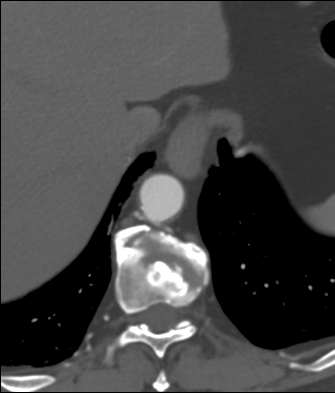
Axial CT angiography image of the aorta.
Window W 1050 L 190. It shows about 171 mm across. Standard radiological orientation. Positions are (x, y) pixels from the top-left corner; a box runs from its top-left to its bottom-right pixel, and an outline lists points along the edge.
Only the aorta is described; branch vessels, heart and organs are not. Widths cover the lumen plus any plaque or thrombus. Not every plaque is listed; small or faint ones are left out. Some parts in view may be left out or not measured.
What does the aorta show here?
Aorta (136, 174)-(182, 222): no aneurysm, dissection or stenosis, about 24 mm across. Contrast-filled lumen: near 420 HU.